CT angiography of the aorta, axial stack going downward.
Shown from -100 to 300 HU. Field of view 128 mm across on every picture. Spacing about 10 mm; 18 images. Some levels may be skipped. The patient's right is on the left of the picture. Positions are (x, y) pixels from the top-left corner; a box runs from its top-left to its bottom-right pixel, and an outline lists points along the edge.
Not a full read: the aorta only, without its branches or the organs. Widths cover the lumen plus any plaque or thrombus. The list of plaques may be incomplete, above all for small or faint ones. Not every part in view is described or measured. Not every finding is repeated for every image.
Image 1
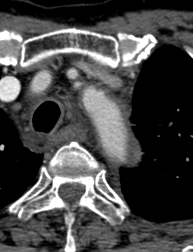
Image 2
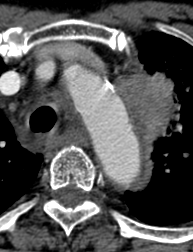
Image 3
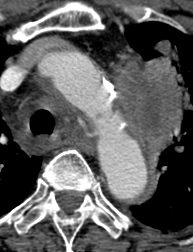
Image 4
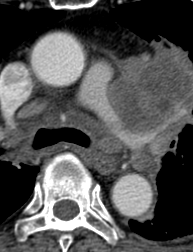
Image 2. Aortic arch outline (67, 64) (78, 64) (100, 77) (106, 77) (112, 84) (114, 92) (122, 101) (128, 118) (133, 125) (133, 132) (139, 144) (139, 171) (129, 184) (121, 184) (114, 181) (103, 171) (101, 161) (94, 150) (90, 132) (82, 116) (75, 110) (74, 101) (64, 81) (64, 70): no aneurysm, dissection or stenosis, cut lengthwise, about 28 mm wide. Wall calcification: (109, 85).
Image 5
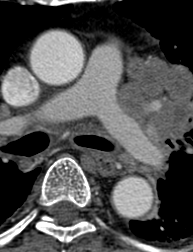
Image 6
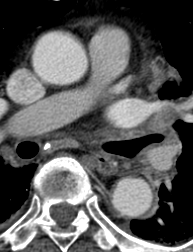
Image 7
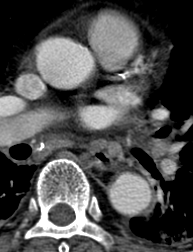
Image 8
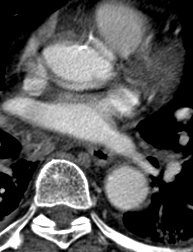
Image 8. Descending thoracic aorta (106, 162)-(151, 208): wider than usual, diameter about 32 mm. Lumen: (124, 187). Non-calcified plaque or thrombus: (134, 165), on the anterior side; (145, 202), along the left posterior wall.
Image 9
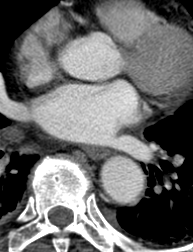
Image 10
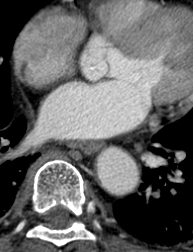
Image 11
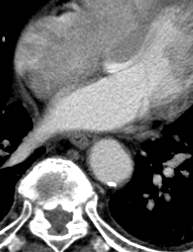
Image 10. Descending thoracic aorta (94, 147)-(141, 195): wider than usual, 33 x 31 mm. Non-calcified plaque or thrombus: (133, 156), on the left anterior side.
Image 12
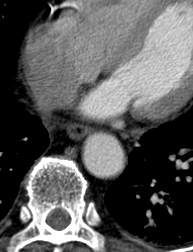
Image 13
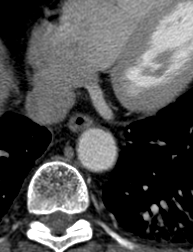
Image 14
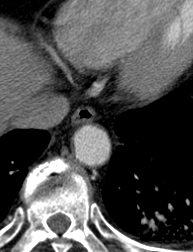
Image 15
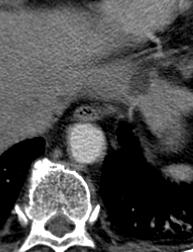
Image 12. Descending thoracic aorta (82, 133)-(127, 179): mild dilatation, measuring 32 by 30 mm.
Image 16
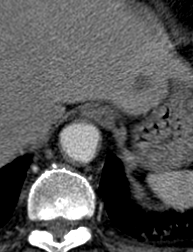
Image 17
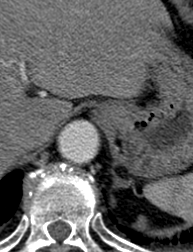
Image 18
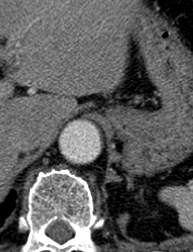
Image 18. Descending thoracic aorta (60, 120)-(100, 162): not aneurysmal, dissected or narrowed, 29 x 27 mm.
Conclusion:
Mild dilatation of the descending thoracic aorta, seen from images 5 to 12. Borderline calibre of the ascending aorta, seen from images 4 to 5. No dissection or stenosis on these images. Calcified and non-calcified wall material.